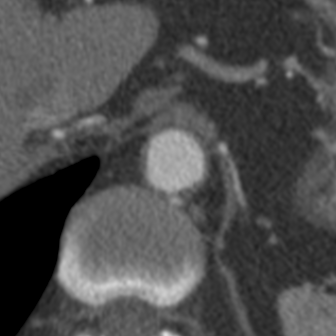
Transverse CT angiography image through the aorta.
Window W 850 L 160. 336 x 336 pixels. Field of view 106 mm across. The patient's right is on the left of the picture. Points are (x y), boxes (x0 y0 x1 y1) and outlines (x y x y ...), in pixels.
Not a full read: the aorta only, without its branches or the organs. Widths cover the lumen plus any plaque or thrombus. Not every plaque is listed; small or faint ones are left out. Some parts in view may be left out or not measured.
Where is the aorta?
(147 128 203 193).
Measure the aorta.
Diameter about 19 mm.
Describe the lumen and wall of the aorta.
Lumen: near 290 HU.
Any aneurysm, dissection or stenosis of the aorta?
Not aneurysmal, dissected or narrowed.